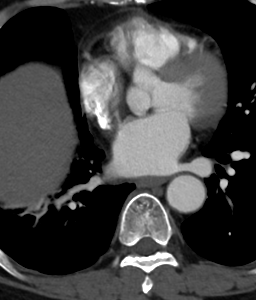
CT angiogram of the chest, axial slice.
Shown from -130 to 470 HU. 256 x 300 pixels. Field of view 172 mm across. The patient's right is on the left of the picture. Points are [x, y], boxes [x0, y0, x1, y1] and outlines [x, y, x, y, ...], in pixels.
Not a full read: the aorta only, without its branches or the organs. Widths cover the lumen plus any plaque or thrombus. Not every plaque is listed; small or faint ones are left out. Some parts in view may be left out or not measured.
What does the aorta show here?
Descending aorta outline [184, 174, 198, 177, 204, 183, 207, 191, 204, 205, 198, 211, 190, 214, 176, 211, 170, 205, 167, 197, 170, 183, 176, 177]: no aneurysm, dissection or stenosis, 27 x 27 mm. Lumen: outline [181, 176, 194, 178, 203, 189, 203, 198, 198, 206, 195, 205, 194, 208, 185, 211, 173, 206, 168, 199, 170, 185, 176, 178]. Non-calcified wall material: [197, 209], on the left posterior side.